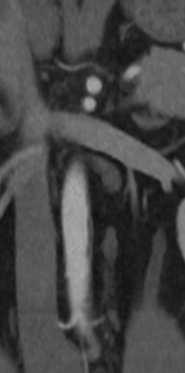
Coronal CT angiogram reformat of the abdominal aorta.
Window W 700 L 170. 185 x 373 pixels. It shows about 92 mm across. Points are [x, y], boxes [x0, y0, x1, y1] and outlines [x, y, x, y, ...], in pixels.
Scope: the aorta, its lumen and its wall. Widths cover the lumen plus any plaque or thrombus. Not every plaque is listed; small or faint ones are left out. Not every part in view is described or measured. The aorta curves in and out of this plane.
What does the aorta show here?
Abdominal aorta [64, 177, 87, 306]: normal, up to about 12 mm wide on this picture.